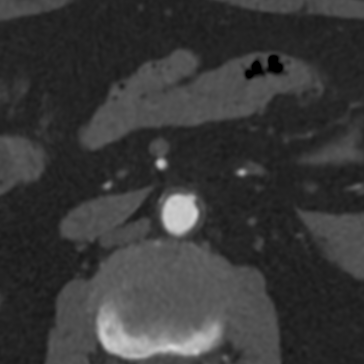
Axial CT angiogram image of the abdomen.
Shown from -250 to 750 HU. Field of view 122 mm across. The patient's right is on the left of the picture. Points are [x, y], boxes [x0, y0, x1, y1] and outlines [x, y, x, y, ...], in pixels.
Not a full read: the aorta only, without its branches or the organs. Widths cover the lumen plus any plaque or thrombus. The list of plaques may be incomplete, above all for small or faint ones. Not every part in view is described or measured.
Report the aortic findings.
Abdominal aorta: outline [173, 186, 194, 190, 206, 206, 204, 223, 192, 233, 174, 233, 163, 222, 159, 198]
- finding: no aneurysm, dissection or stenosis
- size: diameter about 16 mm
- contrast-filled lumen: outline [171, 196, 190, 196, 196, 210, 194, 223, 182, 233, 170, 231, 163, 222, 163, 208], about 530 HU
- non-calcified wall material: [178, 191], on the anterior side; outline [199, 199, 206, 206, 206, 219, 192, 231, 191, 226, 197, 219, 193, 201], along the left wall